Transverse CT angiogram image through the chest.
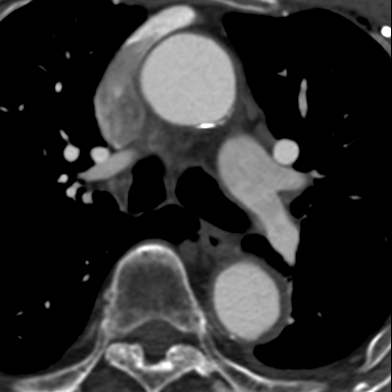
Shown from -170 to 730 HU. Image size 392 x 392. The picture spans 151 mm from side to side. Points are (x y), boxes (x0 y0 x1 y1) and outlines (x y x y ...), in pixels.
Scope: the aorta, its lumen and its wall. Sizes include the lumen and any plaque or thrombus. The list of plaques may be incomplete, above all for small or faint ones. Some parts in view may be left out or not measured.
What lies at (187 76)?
Patent lumen of the ascending aorta.
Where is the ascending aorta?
(141 34 241 129).
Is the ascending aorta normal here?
Borderline calibre; not dissected or narrowed.
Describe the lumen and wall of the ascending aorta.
Patent lumen: about 480 HU. Non-calcified wall material: (238 79), on the left side, about 60 HU. Wall calcification: (205 125), on the left posterior side.
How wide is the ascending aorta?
39 x 36 mm.
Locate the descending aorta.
(207 255 288 341).
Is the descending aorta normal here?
Wider than usual; no dissection or stenosis.
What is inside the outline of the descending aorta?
Patent lumen: outline (237 262 251 262 262 269 274 281 279 295 278 318 254 340 246 340 244 334 235 327 225 327 214 310 212 298 216 278 221 271), near 440 HU. Non-calcified wall material: outline (242 255 265 260 276 269 286 288 288 306 285 318 274 333 262 339 260 335 279 318 280 295 275 281 251 261 237 261 223 270 218 269 227 260), on the left anterior side, near 50 HU.
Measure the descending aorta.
Diameter about 32 mm.